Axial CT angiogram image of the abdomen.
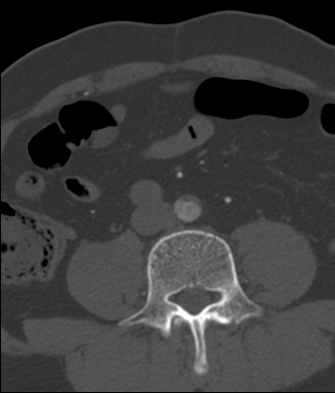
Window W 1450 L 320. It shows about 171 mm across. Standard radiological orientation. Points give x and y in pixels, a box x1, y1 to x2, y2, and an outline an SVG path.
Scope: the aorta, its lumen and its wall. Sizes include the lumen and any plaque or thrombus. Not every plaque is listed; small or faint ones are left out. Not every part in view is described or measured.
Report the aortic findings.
[{"segment": "abdominal aorta", "location": "x1=174 y1=195 x2=198 y2=219", "finding": "dissection", "size": "measuring 14 by 11 mm", "true lumen": "outline M177 200L194 203L192 215L188 219H181L174 211Z", "non-calcified plaque or thrombus": "(x=186, y=198), on the left anterior side, about 50 HU"}]